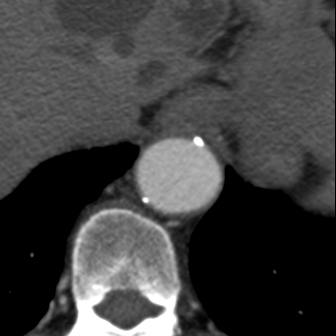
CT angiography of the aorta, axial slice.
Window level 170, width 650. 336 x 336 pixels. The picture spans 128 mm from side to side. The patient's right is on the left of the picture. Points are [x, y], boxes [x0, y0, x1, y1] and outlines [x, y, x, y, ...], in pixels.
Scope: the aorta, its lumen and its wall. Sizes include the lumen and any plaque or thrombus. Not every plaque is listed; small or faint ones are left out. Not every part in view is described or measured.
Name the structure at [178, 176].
Lumen of the aorta.
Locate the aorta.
[137, 136, 221, 213].
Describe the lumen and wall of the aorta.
Lumen: about 270 HU. Calcified plaque: [145, 200], on the right posterior side; [198, 141], along the left anterior wall.
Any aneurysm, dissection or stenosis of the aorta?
Single lumen, without aneurysm or stenosis.
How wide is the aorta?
Diameter about 30 mm.